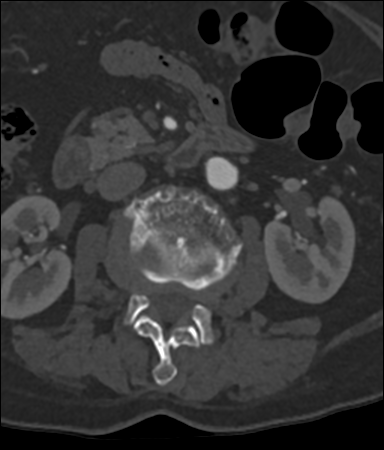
Axial CT angiogram image of the abdomen.
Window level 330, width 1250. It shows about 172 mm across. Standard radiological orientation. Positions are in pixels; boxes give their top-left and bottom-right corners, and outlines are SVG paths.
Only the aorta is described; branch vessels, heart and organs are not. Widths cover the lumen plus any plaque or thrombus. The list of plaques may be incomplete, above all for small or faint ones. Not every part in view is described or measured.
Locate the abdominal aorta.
Outline M210 158H220L236 171V180L230 186L219 188L209 181L207 161Z.
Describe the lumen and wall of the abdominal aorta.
Lumen: about 460 HU.
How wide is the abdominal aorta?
About 12 mm wide, cut at a slant.
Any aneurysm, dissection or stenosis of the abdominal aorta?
Single lumen, without aneurysm or stenosis.